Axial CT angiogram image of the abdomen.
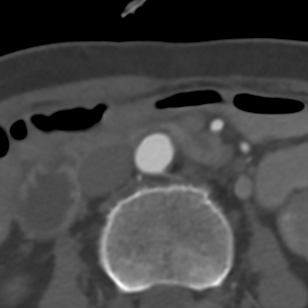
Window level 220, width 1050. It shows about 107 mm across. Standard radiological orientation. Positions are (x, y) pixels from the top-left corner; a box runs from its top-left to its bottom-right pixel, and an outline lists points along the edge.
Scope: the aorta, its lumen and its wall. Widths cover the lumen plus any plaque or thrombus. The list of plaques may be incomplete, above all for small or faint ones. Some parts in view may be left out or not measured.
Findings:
Abdominal aorta outline (153, 134) (162, 134) (170, 144) (170, 160) (159, 172) (143, 170) (137, 164) (139, 146): no aneurysm, dissection or stenosis, measuring 14 by 12 mm.
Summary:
No aneurysm, dissection or stenosis here.